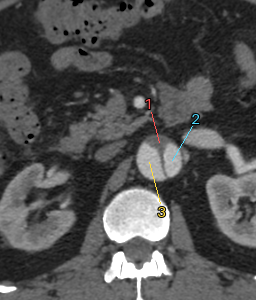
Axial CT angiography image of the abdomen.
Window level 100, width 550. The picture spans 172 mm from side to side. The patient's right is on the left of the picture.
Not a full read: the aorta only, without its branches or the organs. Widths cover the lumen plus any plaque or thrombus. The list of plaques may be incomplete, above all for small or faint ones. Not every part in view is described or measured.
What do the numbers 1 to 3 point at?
1. Non-calcified plaque or thrombus in the abdominal aorta.
2. True lumen of the abdominal aorta.
3. False lumen of the abdominal aorta.
Dissection of the abdominal aorta.